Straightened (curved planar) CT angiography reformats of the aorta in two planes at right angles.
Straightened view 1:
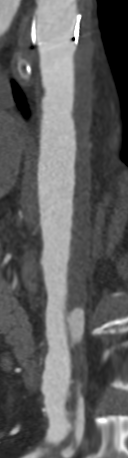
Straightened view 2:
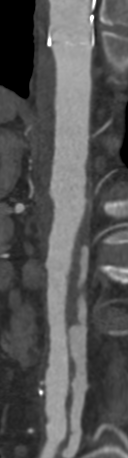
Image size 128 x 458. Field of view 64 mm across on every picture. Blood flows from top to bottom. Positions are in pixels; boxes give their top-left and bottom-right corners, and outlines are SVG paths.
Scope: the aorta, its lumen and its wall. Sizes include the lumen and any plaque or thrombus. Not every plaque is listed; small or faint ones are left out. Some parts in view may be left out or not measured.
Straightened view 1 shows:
Aorta from the descending thoracic part to the abdominal part x1=34 y1=0 x2=92 y2=457: dissection, with two lumens, up to about 27 mm wide on this picture. True lumen: outline M36 0H77L78 10L66 35L76 47V152L68 315L62 334L69 345L60 352L68 353L71 394L65 408L73 422L57 446L44 439L49 420L40 387L48 344L37 196L45 89L36 45L41 37L36 27Z. False lumen: outline M37 73L40 75L41 86L44 89L40 102V114L36 108Z; outline M65 438L71 441L59 451L60 456L58 457L54 454L53 449L57 448Z; (x=79, y=243). Non-calcified wall material: (x=40, y=369), about 40 HU.
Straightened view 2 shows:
Aorta from the descending thoracic part to the abdominal part x1=34 y1=0 x2=93 y2=457: dissection, up to about 27 mm wide on this picture. True lumen: (x=71, y=94). False lumen: (x=46, y=98); (x=76, y=322). Non-calcified wall material: (x=41, y=404); (x=43, y=367). Wall calcification: (x=41, y=392).
Impression:
Dissection of the descending thoracic aorta and abdominal aorta. Aortic wall calcification.